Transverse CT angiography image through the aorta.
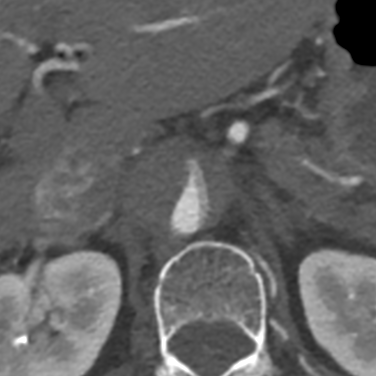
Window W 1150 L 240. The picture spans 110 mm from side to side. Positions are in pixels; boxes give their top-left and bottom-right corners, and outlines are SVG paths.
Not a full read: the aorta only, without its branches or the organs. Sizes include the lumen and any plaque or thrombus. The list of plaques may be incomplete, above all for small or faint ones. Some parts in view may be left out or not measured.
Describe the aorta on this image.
[{"segment": "aorta", "location": "x1=125 y1=138 x2=230 y2=236", "finding": "dissection, with two lumens", "size": "about 29 mm across", "true lumen": "outline M190 158L197 163L201 170L198 176L207 185L209 210L197 231L175 235L169 221L175 203L184 194L182 187L187 182Z, on the left posterior side, about 530 HU", "false lumen": "(x=153, y=195), around most of the circumference, about 80 HU"}]